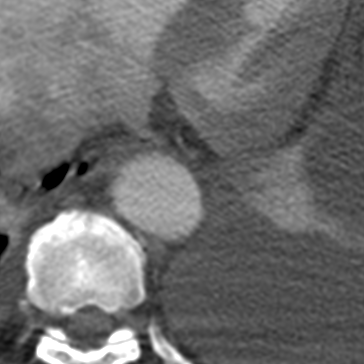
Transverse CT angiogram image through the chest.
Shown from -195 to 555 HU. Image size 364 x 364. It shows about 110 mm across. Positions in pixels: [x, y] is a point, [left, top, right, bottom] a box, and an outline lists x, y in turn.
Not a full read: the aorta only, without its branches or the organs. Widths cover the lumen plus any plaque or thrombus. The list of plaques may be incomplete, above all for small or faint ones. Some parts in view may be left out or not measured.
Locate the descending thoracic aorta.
[112, 153, 200, 237].
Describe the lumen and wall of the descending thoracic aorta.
Patent lumen: about 280 HU.
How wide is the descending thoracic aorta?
Measuring 28 by 23 mm.
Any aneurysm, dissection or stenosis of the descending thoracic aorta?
Single lumen, without aneurysm or stenosis.